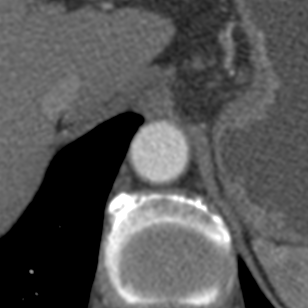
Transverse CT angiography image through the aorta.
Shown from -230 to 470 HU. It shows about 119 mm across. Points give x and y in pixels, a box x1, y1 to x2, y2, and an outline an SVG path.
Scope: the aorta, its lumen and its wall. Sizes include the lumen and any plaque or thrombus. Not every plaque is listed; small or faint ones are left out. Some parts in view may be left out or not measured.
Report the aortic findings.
[{"segment": "aorta", "location": "x1=131 y1=122 x2=187 y2=180", "finding": "no aneurysm, dissection or stenosis", "size": "diameter about 22 mm"}]